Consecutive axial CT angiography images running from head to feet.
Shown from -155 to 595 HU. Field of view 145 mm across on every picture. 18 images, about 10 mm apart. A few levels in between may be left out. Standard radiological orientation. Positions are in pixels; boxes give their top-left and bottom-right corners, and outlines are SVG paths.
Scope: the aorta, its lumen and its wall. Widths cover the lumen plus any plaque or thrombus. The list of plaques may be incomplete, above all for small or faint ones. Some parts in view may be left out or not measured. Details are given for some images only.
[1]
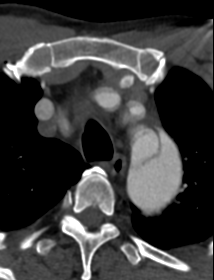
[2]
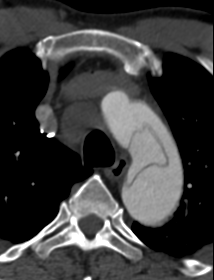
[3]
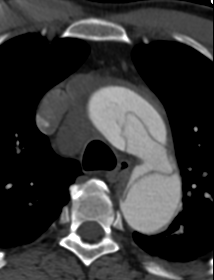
Image 1. Aortic arch x1=127 y1=115 x2=181 y2=213: dissected, with a true and a false lumen, about 37 mm wide, cut at a slant. True lumen: (x=146, y=147), along the right anterior wall. False lumen: (x=154, y=186), on the posterior side, about 310 HU.
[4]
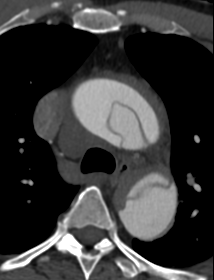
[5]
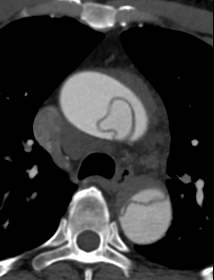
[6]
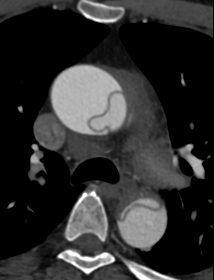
Image 4. Ascending aorta x1=72 y1=79 x2=158 y2=149: dissection, with two lumens, about 41 mm wide, cut at a slant. True lumen: (x=124, y=122), on the left posterior side. False lumen: (x=93, y=102), on the right anterior side, about 370 HU. Descending aorta x1=119 y1=173 x2=176 y2=239: dissection, about 35 mm wide, cut at a slant. True lumen: (x=152, y=179), along the anterior wall. False lumen: (x=149, y=214), near 320 HU.
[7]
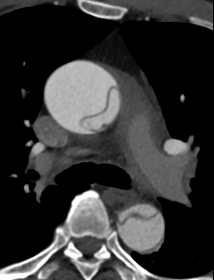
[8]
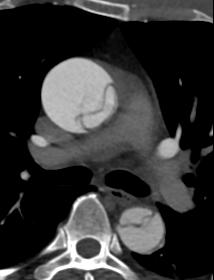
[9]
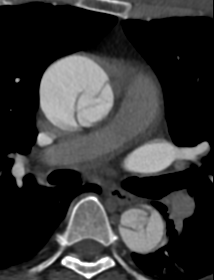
Image 8. Ascending aorta x1=42 y1=58 x2=117 y2=132: dissected, with a true and a false lumen, 51 x 50 mm. True lumen: (x=105, y=111), on the left posterior side. False lumen: (x=74, y=90), about 380 HU. Descending aorta x1=117 y1=208 x2=163 y2=252: dissection, with two lumens, diameter about 31 mm. True lumen: (x=135, y=215), on the anterior side. False lumen: (x=144, y=237), on the posterior side, about 300 HU.
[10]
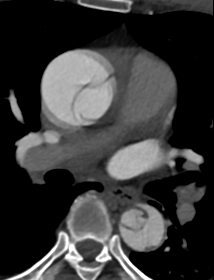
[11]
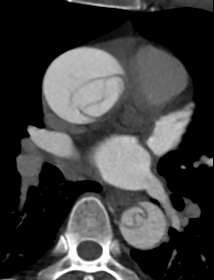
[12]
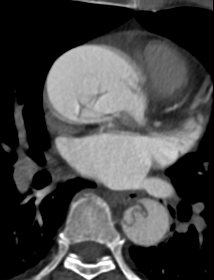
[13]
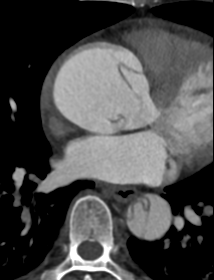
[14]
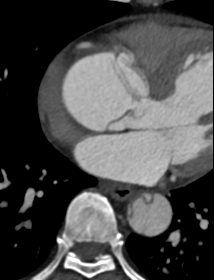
Image 13. Proximal ascending aorta x1=53 y1=42 x2=160 y2=133: dissection, measuring 71 by 60 mm. True lumen: (x=138, y=107), on the left side. False lumen: (x=87, y=86), along the right wall, about 350 HU. Descending aorta x1=127 y1=194 x2=171 y2=239: dissected, with a true and a false lumen, measuring 31 by 29 mm. True lumen: (x=150, y=196), on the anterior side. False lumen: (x=151, y=223), about 270 HU.
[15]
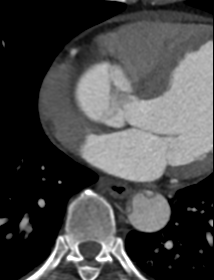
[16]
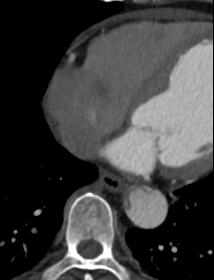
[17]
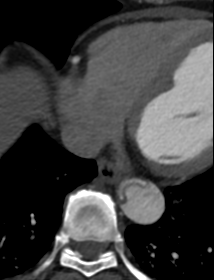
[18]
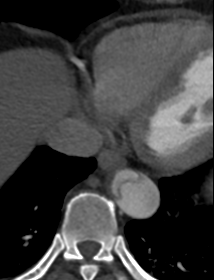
Image 16. Descending aorta x1=126 y1=187 x2=166 y2=227: dissected, with a true and a false lumen, measuring 29 by 27 mm. True lumen: (x=135, y=194), on the right anterior side. False lumen: (x=148, y=209), near 280 HU.
IMPRESSION
Dissection of the ascending aorta, aortic arch and descending aorta, seen from images 1 to 18, widest on image 13 (short axis about 60 mm). Stanford type A dissection, since it involves the ascending aorta.